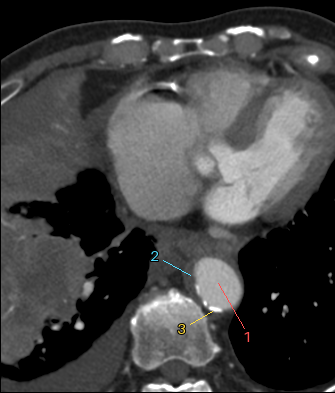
CT angiogram of the chest, axial slice.
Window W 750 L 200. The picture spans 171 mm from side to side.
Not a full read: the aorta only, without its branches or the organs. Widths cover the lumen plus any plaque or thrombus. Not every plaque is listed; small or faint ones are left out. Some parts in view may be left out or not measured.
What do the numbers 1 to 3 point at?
1. Patent lumen of the descending thoracic aorta.
2. Non-calcified wall material in the descending thoracic aorta.
3. Calcified plaque in the descending thoracic aorta.
No aneurysm, dissection or stenosis here. Atherosclerosis, with calcified and non-calcified wall material.